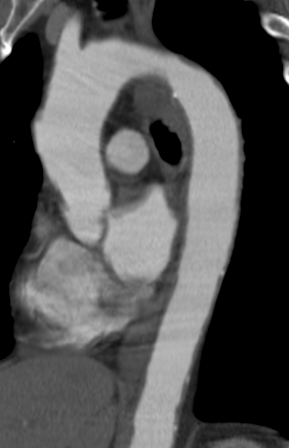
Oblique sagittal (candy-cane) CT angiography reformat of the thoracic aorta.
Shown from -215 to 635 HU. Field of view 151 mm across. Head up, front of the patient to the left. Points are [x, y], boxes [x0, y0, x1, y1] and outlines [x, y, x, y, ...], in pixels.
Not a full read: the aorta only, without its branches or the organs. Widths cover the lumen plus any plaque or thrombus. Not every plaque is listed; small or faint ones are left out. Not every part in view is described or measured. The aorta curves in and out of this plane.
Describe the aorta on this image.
Aorta from the ascending part to the descending thoracic part [34, 40, 237, 447]: slightly wide in the ascending part (borderline), with no dissection or stenosis, greatest width here about 36 mm. Non-calcified wall material: outline [51, 59, 55, 60, 55, 64, 50, 82, 47, 84, 45, 79, 48, 77, 47, 69, 50, 67, 48, 62]; [184, 61]; [219, 284].